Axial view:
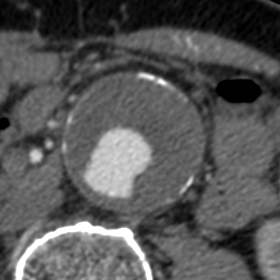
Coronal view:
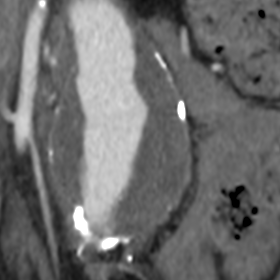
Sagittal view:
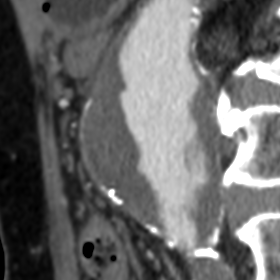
CT angiography close-ups of the aorta: axial, coronal and sagittal.
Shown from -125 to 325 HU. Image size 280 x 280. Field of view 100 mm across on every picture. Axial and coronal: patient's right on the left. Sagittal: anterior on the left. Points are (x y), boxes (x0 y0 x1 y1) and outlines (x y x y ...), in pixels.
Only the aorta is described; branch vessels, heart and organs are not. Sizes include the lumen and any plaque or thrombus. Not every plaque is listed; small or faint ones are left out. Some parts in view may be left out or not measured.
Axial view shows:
Abdominal aorta (62 73 203 210): aneurysmal, measuring 51 by 49 mm. Patent lumen: (117 159), on the right posterior side. Non-calcified plaque or thrombus: (161 122), around most of the circumference, near 40 HU.
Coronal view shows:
Abdominal aorta (48 0 190 253): aneurysmal, greatest width here about 47 mm. Patent lumen: (109 125). Non-calcified plaque or thrombus: (69 150); (158 175). Wall calcification: (78 215); (181 110).
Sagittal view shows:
Abdominal aorta (78 0 229 273): aneurysmal dilatation, greatest width here about 48 mm. Patent lumen: (156 65). Non-calcified plaque or thrombus: (110 150); (208 194). Wall calcification: (111 193); (154 230); (209 252).
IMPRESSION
Aneurysm of the abdominal aorta. Calcified and non-calcified wall material.